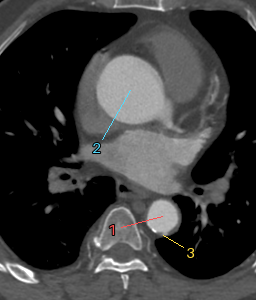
Transverse CT angiogram image through the chest.
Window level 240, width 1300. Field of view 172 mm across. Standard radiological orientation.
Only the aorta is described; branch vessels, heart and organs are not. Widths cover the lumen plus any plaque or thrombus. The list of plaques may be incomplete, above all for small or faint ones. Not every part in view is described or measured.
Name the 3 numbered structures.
1. Contrast-filled lumen of the descending aorta.
2. Contrast-filled lumen of the proximal ascending aorta.
3. Calcified plaque in the descending aorta.
Aneurysm of the proximal ascending aorta. Calcified plaque.